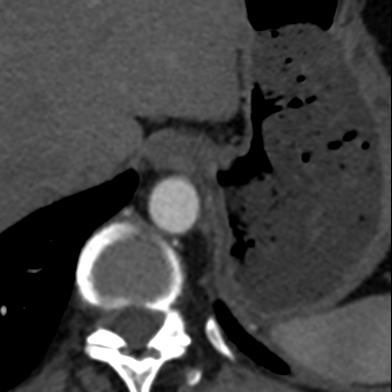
Transverse CT angiogram image through the chest.
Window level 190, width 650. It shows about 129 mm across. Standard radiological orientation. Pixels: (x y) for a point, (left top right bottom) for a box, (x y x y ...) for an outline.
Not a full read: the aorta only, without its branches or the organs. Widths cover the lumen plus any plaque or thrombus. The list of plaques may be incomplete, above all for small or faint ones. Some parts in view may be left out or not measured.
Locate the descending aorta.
Outline (166 181 181 181 196 198 194 220 179 230 162 226 152 214 152 195).
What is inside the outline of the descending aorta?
Lumen: about 290 HU.
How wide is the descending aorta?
Diameter about 16 mm.
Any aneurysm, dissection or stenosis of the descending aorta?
Unremarkable.